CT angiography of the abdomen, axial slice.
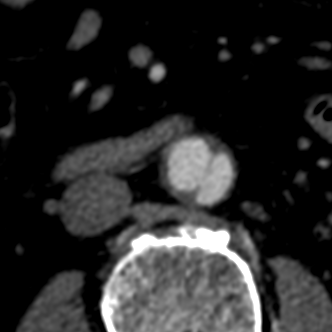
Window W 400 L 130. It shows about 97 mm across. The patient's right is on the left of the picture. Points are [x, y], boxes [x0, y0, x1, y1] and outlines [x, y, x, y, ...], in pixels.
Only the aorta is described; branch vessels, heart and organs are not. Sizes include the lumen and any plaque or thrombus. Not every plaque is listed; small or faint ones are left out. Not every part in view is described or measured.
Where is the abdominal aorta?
[161, 134, 231, 204].
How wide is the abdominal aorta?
Diameter about 21 mm.
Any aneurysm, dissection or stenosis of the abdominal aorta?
Dissection, with two lumens.
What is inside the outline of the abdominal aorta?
True lumen: outline [183, 138, 188, 138, 189, 145, 196, 145, 197, 138, 203, 138, 213, 153, 201, 184, 191, 191, 184, 186, 175, 190, 168, 179, 170, 148], on the right anterior side. False lumen: outline [219, 152, 224, 152, 231, 162, 231, 183, 220, 199, 212, 204, 198, 204, 202, 181], on the left posterior side, about 200 HU. Non-calcified wall material: [184, 195], on the right posterior side; [214, 146], on the left anterior side.